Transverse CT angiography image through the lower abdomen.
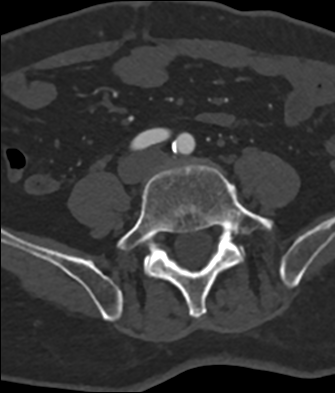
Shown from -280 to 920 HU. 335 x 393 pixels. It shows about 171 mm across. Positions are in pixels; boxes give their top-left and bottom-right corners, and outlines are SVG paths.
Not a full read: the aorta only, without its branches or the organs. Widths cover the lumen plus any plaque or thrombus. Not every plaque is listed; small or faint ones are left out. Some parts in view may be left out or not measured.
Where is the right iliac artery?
(x=157, y=135).
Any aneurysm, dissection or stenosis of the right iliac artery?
No dissection or stenosis seen.
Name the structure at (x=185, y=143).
Contrast-filled lumen of the left iliac artery.
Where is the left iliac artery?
(x=184, y=144).
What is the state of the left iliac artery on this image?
No dissection or stenosis seen.